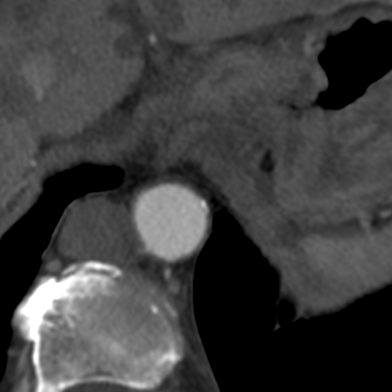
Axial CT angiography image of the aorta.
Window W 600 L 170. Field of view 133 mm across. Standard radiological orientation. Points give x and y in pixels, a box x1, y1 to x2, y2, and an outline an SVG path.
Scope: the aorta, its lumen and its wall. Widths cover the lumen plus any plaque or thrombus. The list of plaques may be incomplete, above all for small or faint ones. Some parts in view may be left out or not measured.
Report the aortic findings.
Aorta: outline M163 186L184 188L204 204L202 235L178 257L154 253L138 229L136 207L140 199Z
- finding: single lumen, without aneurysm or stenosis
- size: measuring 24 by 23 mm